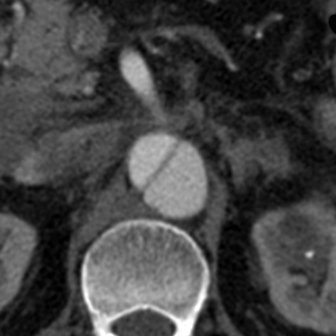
CT angiogram of the aorta, axial slice.
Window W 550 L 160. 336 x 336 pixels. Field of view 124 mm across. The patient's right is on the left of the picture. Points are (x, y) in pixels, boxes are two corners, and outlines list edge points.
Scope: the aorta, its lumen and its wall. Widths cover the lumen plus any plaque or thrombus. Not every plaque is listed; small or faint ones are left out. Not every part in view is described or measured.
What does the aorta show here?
Aorta (127, 131)-(207, 218): dissection, with two lumens, measuring 35 by 26 mm. True lumen: (148, 154), along the right anterior wall, about 260 HU. False lumen: (179, 188), on the left posterior side, near 220 HU.